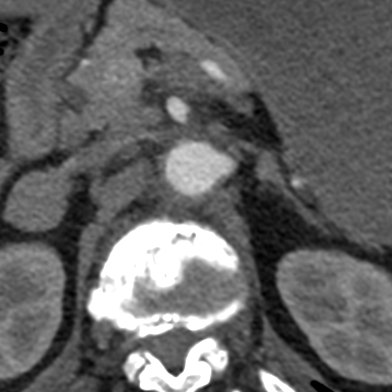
Axial CT angiogram image of the aorta.
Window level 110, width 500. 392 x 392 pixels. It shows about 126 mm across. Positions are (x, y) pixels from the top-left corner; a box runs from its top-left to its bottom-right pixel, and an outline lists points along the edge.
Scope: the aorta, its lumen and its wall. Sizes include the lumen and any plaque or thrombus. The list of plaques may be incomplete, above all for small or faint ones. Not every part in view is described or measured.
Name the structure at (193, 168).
Patent lumen of the aorta.
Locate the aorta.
(167, 144)-(218, 193).
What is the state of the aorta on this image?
No aneurysm, dissection or stenosis.
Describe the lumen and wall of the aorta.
Patent lumen: about 240 HU.
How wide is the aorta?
About 17 mm across.